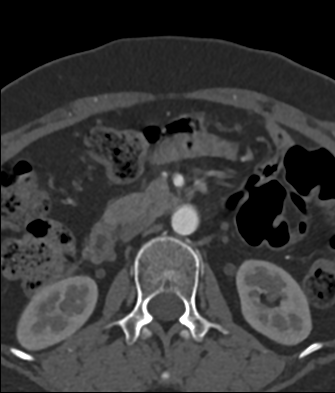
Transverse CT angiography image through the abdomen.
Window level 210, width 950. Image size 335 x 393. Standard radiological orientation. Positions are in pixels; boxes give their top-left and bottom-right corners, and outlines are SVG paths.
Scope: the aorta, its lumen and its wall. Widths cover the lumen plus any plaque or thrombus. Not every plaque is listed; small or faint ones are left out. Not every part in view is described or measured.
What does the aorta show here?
Abdominal aorta: x1=173 y1=207 x2=197 y2=233
- finding: not aneurysmal, dissected or narrowed
- patent lumen: near 400 HU